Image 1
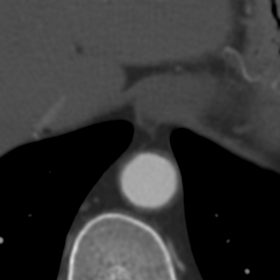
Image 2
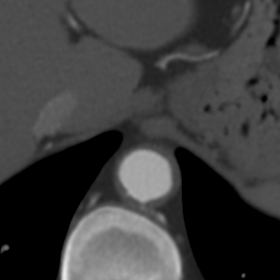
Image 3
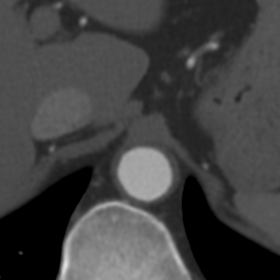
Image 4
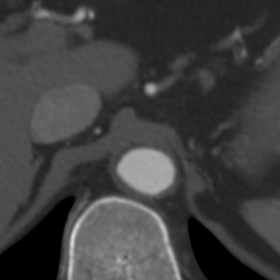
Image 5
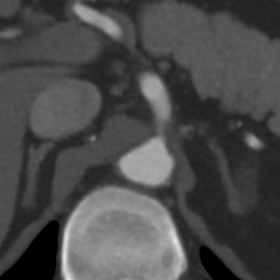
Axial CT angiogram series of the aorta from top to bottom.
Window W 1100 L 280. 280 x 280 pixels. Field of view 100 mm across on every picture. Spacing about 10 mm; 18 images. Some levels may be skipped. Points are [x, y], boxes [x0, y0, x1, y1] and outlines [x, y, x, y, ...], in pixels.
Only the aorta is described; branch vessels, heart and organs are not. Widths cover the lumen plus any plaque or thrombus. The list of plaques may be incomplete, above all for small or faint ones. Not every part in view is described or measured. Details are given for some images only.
Image 4. Aorta [117, 148, 174, 193]: single lumen, without aneurysm or stenosis, about 16 mm wide, cut at a slant.
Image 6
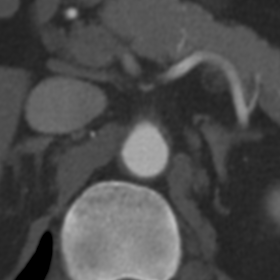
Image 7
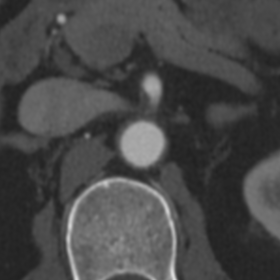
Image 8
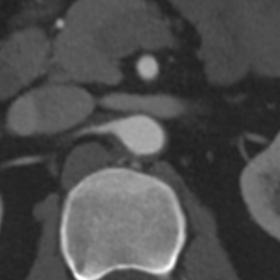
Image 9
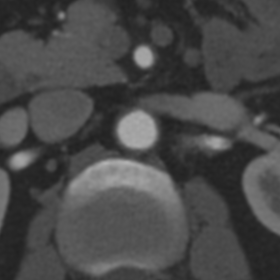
Image 7. Aorta [120, 121, 164, 167]: single lumen, without aneurysm or stenosis, measuring 17 by 16 mm.
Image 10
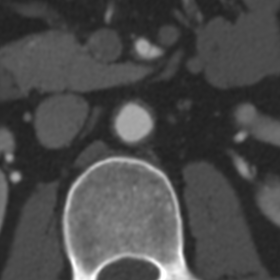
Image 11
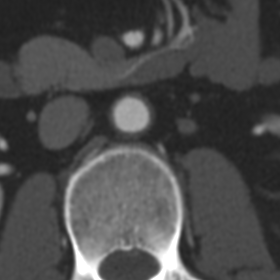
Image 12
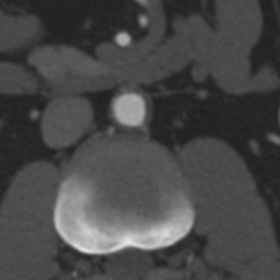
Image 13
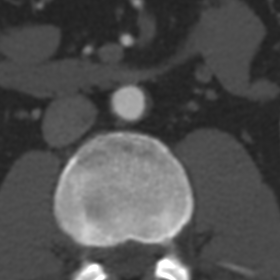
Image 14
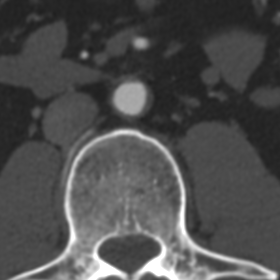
Image 11. Abdominal aorta [113, 97, 149, 131]: no aneurysm, dissection or stenosis, measuring 14 by 12 mm.
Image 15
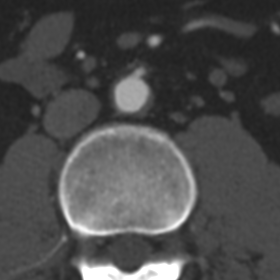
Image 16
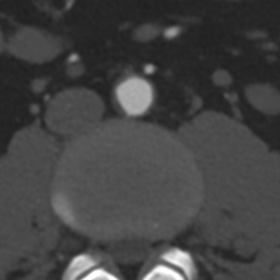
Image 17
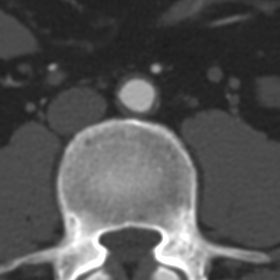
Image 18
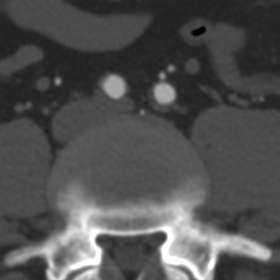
Image 18. Right iliac artery [103, 76, 125, 98]: no aneurysm, dissection or stenosis, 9 x 8 mm. Left iliac artery [154, 84, 174, 103]: no aneurysm, dissection or stenosis, short axis about 7 mm (oblique cut).
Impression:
No aneurysm, dissection or stenosis on these images. Atherosclerosis, with non-calcified plaque or thrombus.